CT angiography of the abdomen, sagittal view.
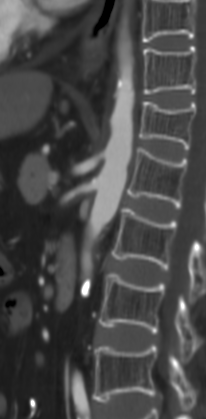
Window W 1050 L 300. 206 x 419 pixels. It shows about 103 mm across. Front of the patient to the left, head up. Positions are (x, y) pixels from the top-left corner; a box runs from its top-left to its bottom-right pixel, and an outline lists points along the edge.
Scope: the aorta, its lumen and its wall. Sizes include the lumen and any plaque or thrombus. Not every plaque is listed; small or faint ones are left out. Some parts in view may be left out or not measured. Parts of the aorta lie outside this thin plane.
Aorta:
Aorta from the diaphragm to the abdominal part outline (121, 49) (127, 50) (138, 76) (131, 168) (111, 226) (104, 236) (89, 241) (82, 235) (89, 226) (94, 175) (104, 161) (98, 148) (101, 114) (106, 108) (110, 72) (121, 67): not aneurysmal, dissected or narrowed, up to about 18 mm wide on this picture. Lumen: outline (122, 49) (127, 50) (131, 65) (133, 89) (131, 155) (127, 165) (127, 177) (116, 211) (96, 237) (90, 240) (90, 215) (97, 193) (92, 190) (93, 182) (105, 163) (101, 154) (111, 136) (110, 117) (115, 106) (117, 88) (121, 86) (119, 77), about 460 HU. Non-calcified wall material: outline (112, 69) (118, 69) (120, 75) (116, 81) (116, 97) (109, 117) (110, 136) (105, 148) (99, 148) (98, 142) (102, 138) (101, 115) (106, 108); (136, 99). Wall calcification: (120, 84).
Conclusion:
In the parts described, no aneurysm, dissection or stenosis here. Calcified and non-calcified wall material.